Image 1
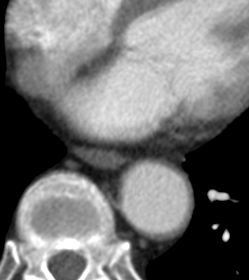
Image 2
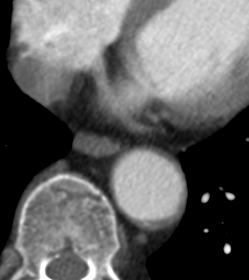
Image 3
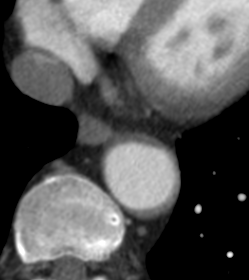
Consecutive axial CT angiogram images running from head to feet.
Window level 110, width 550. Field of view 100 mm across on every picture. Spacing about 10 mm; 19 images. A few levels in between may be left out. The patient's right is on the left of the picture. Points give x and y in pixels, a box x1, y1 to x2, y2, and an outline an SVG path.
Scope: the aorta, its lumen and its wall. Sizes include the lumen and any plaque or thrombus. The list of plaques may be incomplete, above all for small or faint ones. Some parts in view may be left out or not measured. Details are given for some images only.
Image 3. Descending aorta x1=106 y1=143 x2=175 y2=208: single lumen, without aneurysm or stenosis, 29 x 26 mm.
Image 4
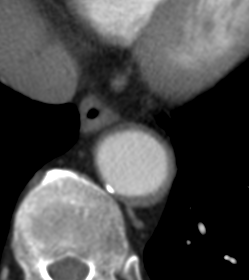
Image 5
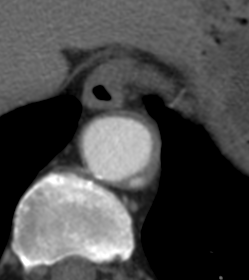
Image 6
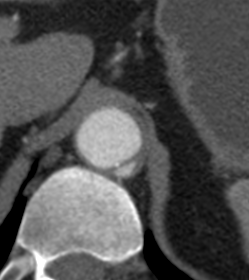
Image 5. Aorta x1=83 y1=112 x2=160 y2=187: dissected segment, about 31 mm across. True lumen: (x=116, y=147). Non-calcified wall material: (x=152, y=163), along the left wall.
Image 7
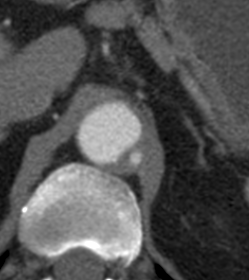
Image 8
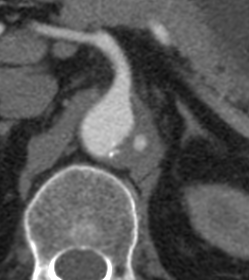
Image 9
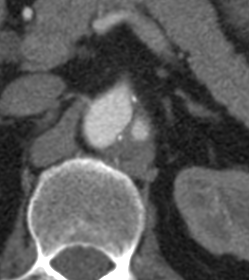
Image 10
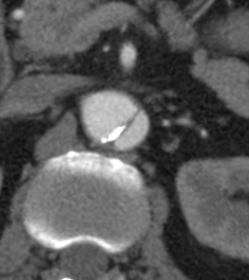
Image 9. Aorta x1=84 y1=97 x2=147 y2=155: dissected, with a true and a false lumen, measuring 26 by 24 mm. True lumen: (x=104, y=120), along the right anterior wall. False lumen: (x=139, y=132), on the left side, about 200 HU. Non-calcified wall material: (x=125, y=145), on the left posterior side.
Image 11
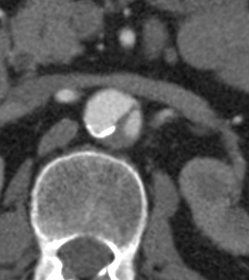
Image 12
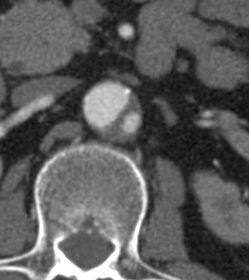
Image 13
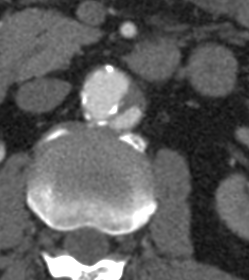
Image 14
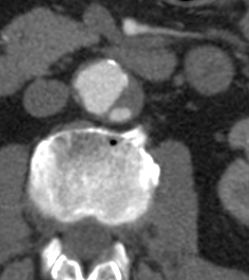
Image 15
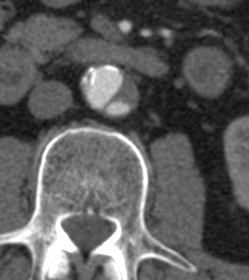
Image 12. Abdominal aorta x1=84 y1=84 x2=140 y2=140: dissected, with a true and a false lumen, 25 x 21 mm. True lumen: (x=106, y=103), along the right anterior wall. False lumen: (x=131, y=123), on the left posterior side, near 210 HU. Non-calcified wall material: (x=115, y=131), along the left posterior wall.
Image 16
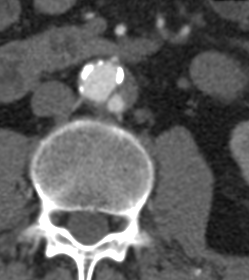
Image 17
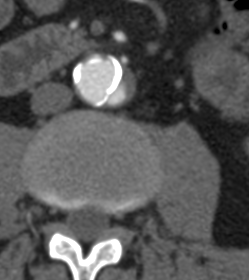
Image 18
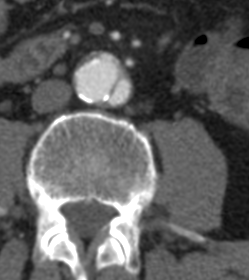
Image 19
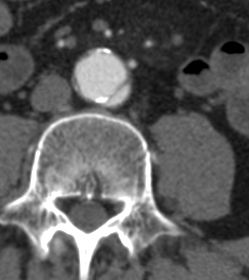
Image 19. Abdominal aorta x1=76 y1=47 x2=127 y2=105: dissection, with two lumens, 24 x 20 mm. True lumen: (x=99, y=72). False lumen: (x=122, y=94), on the left posterior side, about 240 HU. Calcified plaque: (x=99, y=100), on the posterior side; (x=107, y=51), on the anterior side.
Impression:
Dissection of the aorta, seen from images 5 to 19, widest on image 5 (short axis about 30 mm). Calcified plaque.